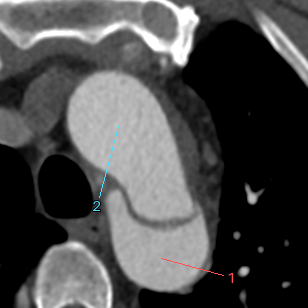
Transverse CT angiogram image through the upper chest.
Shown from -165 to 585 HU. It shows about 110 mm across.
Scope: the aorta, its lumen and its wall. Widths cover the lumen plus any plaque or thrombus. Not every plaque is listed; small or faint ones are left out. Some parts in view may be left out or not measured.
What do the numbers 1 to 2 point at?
1. False lumen of the aortic arch.
2. True lumen of the aortic arch.
Dissection in part of the aortic arch.